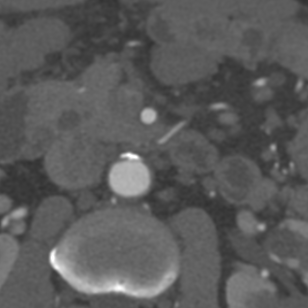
CT angiography of the abdomen, axial slice.
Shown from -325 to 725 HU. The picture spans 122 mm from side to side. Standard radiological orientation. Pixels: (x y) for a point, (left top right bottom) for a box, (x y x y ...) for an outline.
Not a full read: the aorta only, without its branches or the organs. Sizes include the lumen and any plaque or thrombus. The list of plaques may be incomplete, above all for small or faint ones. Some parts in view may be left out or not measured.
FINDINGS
Abdominal aorta (110 153 148 196): single lumen, without aneurysm or stenosis, measuring 18 by 16 mm. Lumen: about 400 HU. Wall calcification: (132 156), on the anterior side.
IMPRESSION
No aneurysm, dissection or stenosis here. Atherosclerosis, with aortic wall calcification.